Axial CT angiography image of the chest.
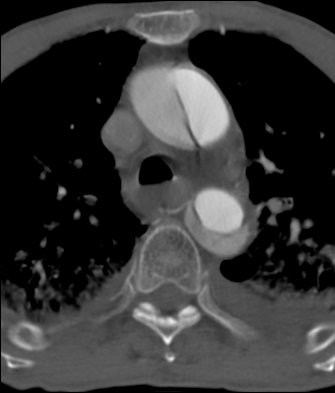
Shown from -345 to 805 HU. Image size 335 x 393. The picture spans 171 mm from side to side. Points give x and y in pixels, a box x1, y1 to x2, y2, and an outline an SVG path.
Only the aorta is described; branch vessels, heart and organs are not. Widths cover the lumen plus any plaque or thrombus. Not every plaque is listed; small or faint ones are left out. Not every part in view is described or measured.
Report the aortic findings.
Ascending aorta: x1=131 y1=66 x2=228 y2=144
- finding: dissection
- size: about 38 mm wide, cut at a slant
- true lumen: (x=205, y=109), on the left side
- false lumen: outline M155 71H164L169 77L173 100L181 122L188 133V139L184 143L166 139L156 129H152L136 111L135 85L138 76L142 72Z, on the right side, about 360 HU
Descending aorta: x1=186 y1=189 x2=245 y2=252
- finding: dissected, with a true and a false lumen
- size: measuring 34 by 28 mm
- true lumen: (x=219, y=211), about 510 HU
- false lumen: outline M239 233L244 234V240L232 251L228 249L225 252H215L207 247L211 242L225 240L227 237Z, on the left posterior side, about 270 HU
Stanford type A dissection, since it involves the ascending aorta.